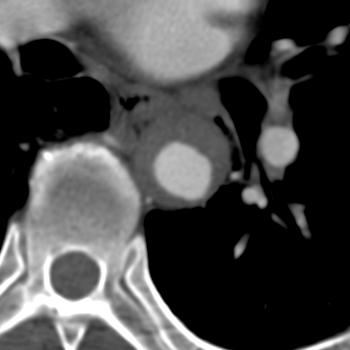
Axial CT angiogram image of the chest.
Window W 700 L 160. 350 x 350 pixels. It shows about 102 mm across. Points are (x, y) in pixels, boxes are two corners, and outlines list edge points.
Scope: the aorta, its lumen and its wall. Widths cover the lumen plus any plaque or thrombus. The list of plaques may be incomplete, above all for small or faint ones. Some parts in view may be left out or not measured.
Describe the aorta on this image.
[{"segment": "descending aorta", "location": "outline (174, 111) (204, 114) (227, 139) (225, 179) (210, 196) (190, 205) (164, 205) (136, 177) (138, 140) (153, 123)", "finding": "non-enhancing thickening of the wall that narrows the lumen", "size": "measuring 28 by 27 mm", "contrast-filled lumen": "outline (174, 143) (194, 148) (209, 163) (209, 183) (199, 198) (171, 193) (155, 175) (157, 156), on the posterior side, 35% of the cross-section", "wall thickening": "(180, 128), nearly circumferential, near 50 HU"}]